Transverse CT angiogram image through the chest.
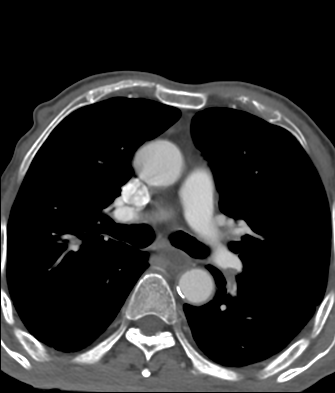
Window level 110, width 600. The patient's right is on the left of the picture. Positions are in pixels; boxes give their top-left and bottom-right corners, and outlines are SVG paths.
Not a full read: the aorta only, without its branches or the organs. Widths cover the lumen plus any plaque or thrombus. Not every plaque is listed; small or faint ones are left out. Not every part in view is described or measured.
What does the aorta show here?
[{"segment": "proximal ascending aorta", "location": "x1=135 y1=141 x2=181 y2=188", "finding": "not aneurysmal, dissected or narrowed"},
{"segment": "descending thoracic aorta", "location": "x1=176 y1=265 x2=215 y2=304", "finding": "single lumen, without aneurysm or stenosis", "lumen": "outline M191 270L205 272L211 282L209 295L198 302L186 299L181 288L178 287L182 275Z", "non-calcified plaque or thrombus": "outline M195 265L209 270L214 278V291L209 299H206L211 294L212 282L205 271L201 269L188 270L177 281L178 275L182 270Z, along the left anterior wall", "calcified plaque": "(x=179, y=292), along the right posterior wall"}]